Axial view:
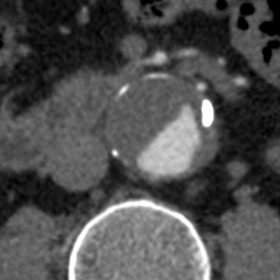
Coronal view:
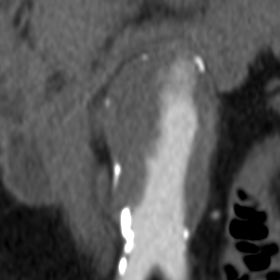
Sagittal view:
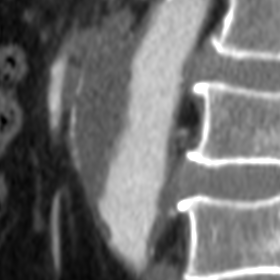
Enlarged CT angiography views of one spot on the aorta in three planes.
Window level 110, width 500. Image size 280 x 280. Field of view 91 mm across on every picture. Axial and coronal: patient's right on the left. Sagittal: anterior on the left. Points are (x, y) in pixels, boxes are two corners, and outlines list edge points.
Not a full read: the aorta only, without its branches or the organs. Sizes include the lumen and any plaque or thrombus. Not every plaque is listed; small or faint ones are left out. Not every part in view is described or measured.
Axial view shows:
Abdominal aorta (109, 73)-(219, 179): aneurysm, diameter about 36 mm. Contrast-filled lumen: outline (182, 106) (191, 109) (201, 139) (189, 167) (176, 175) (143, 171) (136, 158) (165, 125) (179, 115), on the left posterior side, about 230 HU. Non-calcified plaque or thrombus: (142, 113), along the right anterior wall; (207, 149), on the left posterior side. Wall calcification: (208, 112), along the left wall.
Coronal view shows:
Abdominal aorta (104, 56)-(218, 267): aneurysmal dilatation, up to about 35 mm wide on this picture. Contrast-filled lumen: (159, 226). Non-calcified plaque or thrombus: (134, 115); (197, 186). Wall calcification: (117, 169); (122, 264); (126, 219).
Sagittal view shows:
Abdominal aorta (142, 0)-(207, 39): single lumen, without aneurysm or stenosis, cut off-center by this plane.
Abdominal aorta (66, 37)-(197, 257): aneurysmal, up to about 34 mm wide on this picture. Contrast-filled lumen: (137, 169). Non-calcified plaque or thrombus: (102, 102); (166, 197).
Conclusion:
Aneurysm of the abdominal aorta. Calcified plaque and non-calcified plaque or thrombus.